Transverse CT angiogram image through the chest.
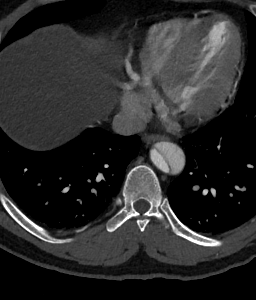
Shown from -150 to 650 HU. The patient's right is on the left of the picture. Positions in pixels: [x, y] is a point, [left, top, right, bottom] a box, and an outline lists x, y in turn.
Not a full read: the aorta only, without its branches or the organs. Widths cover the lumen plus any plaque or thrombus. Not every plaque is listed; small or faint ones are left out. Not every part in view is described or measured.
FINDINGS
Descending thoracic aorta [150, 142, 184, 173]: dissected, with a true and a false lumen. True lumen: outline [153, 148, 165, 158, 169, 168, 168, 172, 158, 168, 152, 161, 150, 151], on the right side. False lumen: outline [158, 142, 172, 143, 182, 151, 184, 164, 178, 172, 172, 173, 171, 167, 166, 158, 154, 148, 154, 145], on the left anterior side, about 320 HU.
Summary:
Dissection of the descending thoracic aorta.